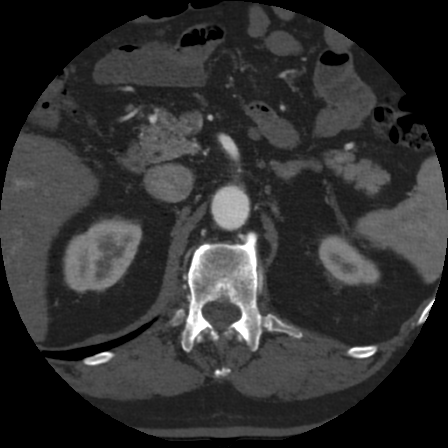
Transverse CT image through the aorta.
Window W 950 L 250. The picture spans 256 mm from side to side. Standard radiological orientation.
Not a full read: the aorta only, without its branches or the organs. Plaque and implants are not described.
This is an arterial-phase CT angiogram. The aortic blood measures about 430 HU.